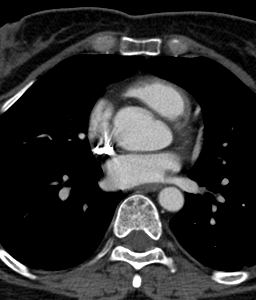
Axial CT angiography image of the chest.
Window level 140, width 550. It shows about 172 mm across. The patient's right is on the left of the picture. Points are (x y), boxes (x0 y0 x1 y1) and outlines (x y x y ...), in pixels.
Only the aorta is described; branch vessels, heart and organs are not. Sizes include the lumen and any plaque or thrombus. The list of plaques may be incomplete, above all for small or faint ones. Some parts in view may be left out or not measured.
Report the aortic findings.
Descending aorta: (159 187 183 210)
- finding: no aneurysm, dissection or stenosis
- size: diameter about 17 mm